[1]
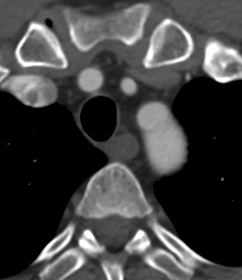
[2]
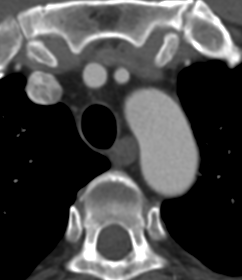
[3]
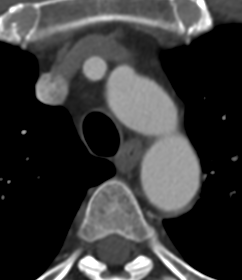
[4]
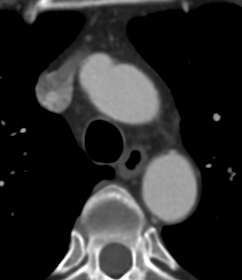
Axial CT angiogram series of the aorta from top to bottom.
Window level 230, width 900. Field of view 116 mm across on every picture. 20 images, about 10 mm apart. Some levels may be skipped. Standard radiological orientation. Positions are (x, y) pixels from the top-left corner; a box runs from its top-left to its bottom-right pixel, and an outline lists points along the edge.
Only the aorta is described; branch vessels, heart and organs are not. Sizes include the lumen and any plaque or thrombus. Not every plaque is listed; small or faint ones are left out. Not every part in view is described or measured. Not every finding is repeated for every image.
Image 2. Aortic arch (126, 90)-(196, 193): no aneurysm, dissection or stenosis, cut lengthwise, about 26 mm wide.
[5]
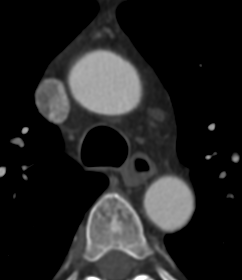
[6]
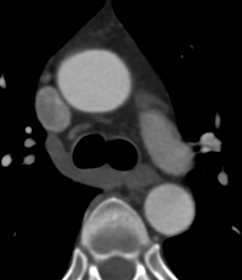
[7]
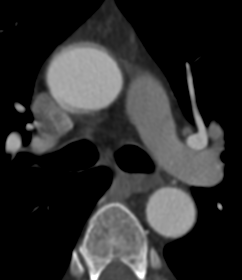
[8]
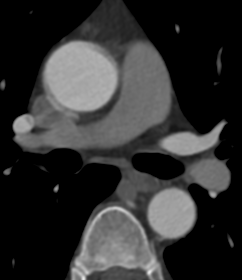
Image 7. Ascending aorta (48, 46)-(121, 108): single lumen, without aneurysm or stenosis, diameter about 33 mm. Descending thoracic aorta (147, 188)-(193, 235): no aneurysm, dissection or stenosis, about 23 mm across.
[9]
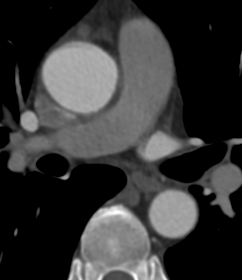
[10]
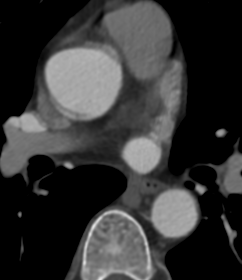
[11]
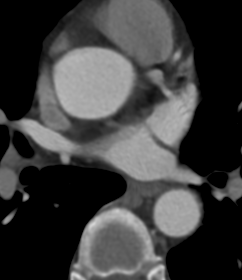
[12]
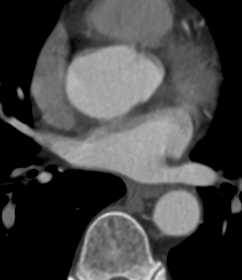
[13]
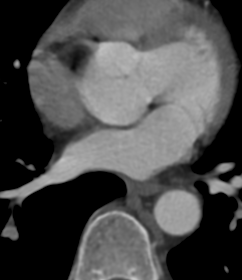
Image 13. Descending thoracic aorta (155, 190)-(198, 234): single lumen, without aneurysm or stenosis, diameter about 21 mm.
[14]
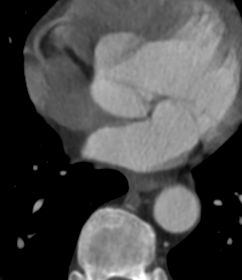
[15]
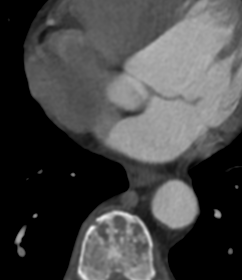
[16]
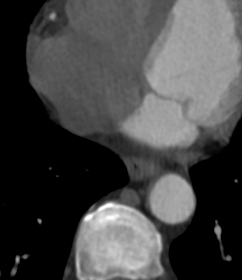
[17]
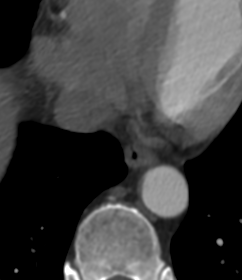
Image 17. Descending thoracic aorta (143, 167)-(187, 214): no aneurysm, dissection or stenosis, measuring 24 by 21 mm.
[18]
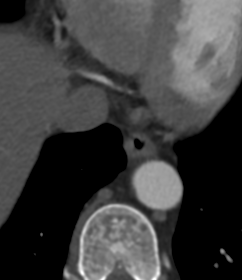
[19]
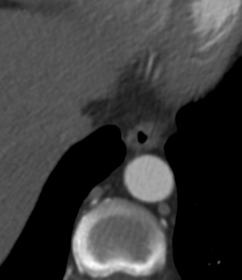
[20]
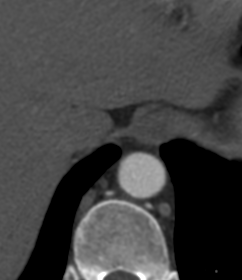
Image 18. Descending thoracic aorta (134, 162)-(181, 207): single lumen, without aneurysm or stenosis, about 23 mm across.
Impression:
Borderline calibre of the ascending aorta, seen from images 9 to 11. No dissection or stenosis on these images.